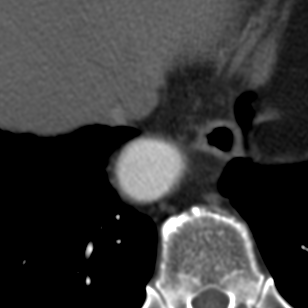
Transverse CT angiogram image through the chest.
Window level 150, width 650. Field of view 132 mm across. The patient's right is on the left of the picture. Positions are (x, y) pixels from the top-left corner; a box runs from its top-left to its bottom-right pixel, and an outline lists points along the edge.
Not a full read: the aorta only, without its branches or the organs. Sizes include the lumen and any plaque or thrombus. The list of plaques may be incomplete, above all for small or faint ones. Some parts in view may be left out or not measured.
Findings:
Descending aorta outline (141, 138) (159, 140) (171, 145) (180, 154) (182, 161) (180, 173) (172, 184) (157, 198) (150, 200) (131, 197) (122, 188) (119, 178) (120, 157) (131, 143): single lumen, without aneurysm or stenosis, measuring 28 by 25 mm. Contrast-filled lumen: about 290 HU.
IMPRESSION
No aneurysm, dissection or stenosis here.